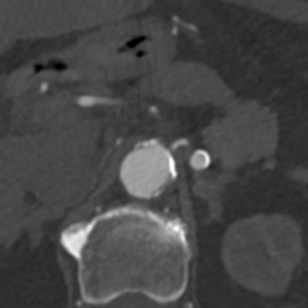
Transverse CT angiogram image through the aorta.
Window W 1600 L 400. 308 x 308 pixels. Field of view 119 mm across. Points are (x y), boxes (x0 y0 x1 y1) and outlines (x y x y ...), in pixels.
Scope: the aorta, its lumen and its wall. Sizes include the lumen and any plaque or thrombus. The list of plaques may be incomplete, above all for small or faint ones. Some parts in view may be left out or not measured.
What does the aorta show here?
Aorta outline (139 132 149 132 158 141 164 141 171 152 172 171 160 187 160 192 150 197 131 194 122 180 122 163 127 157 125 141): not aneurysmal, dissected or narrowed, short axis about 20 mm (oblique cut). Patent lumen: (140 169). Wall calcification: (171 164), along the left wall.